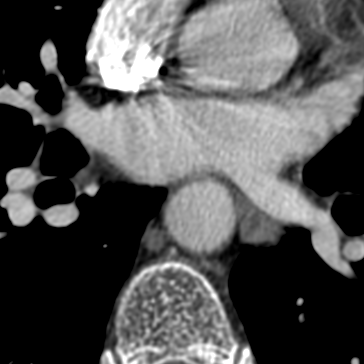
CT angiography of the chest, axial slice.
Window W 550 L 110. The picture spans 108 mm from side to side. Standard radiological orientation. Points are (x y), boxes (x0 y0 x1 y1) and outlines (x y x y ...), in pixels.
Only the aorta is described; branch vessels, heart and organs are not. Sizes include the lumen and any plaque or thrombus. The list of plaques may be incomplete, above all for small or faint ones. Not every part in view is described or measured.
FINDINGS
Descending thoracic aorta outline (200 180 218 182 228 192 233 206 233 226 228 236 212 249 191 249 180 243 168 224 170 201 186 185): single lumen, without aneurysm or stenosis, diameter about 20 mm.
Summary:
No aneurysm, dissection or stenosis here.